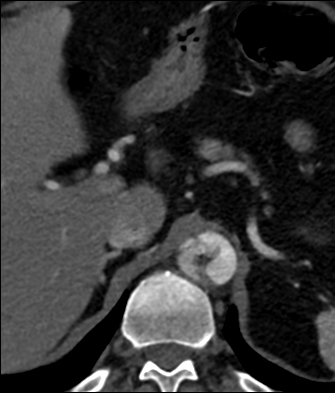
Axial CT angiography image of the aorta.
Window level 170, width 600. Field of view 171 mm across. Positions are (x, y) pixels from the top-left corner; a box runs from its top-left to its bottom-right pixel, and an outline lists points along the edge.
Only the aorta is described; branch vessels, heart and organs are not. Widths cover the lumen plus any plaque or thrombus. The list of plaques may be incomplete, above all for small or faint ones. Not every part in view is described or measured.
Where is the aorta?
(179, 232)-(235, 285).
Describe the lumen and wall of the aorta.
True lumen: outline (183, 244) (187, 246) (187, 250) (195, 249) (196, 251) (190, 263) (196, 267) (194, 273) (198, 276) (197, 279) (185, 273) (181, 268) (179, 257) (184, 252) (181, 248), along the right wall. False lumen: outline (206, 232) (221, 236) (235, 253) (235, 269) (222, 283) (215, 282) (206, 272) (208, 265) (220, 249) (216, 247) (211, 252) (198, 253) (195, 248) (200, 244) (198, 236), on the left side, near 270 HU. Non-calcified plaque or thrombus: outline (216, 249) (218, 252) (205, 268) (206, 274) (214, 283) (202, 285) (197, 282) (199, 276) (195, 270) (198, 267) (191, 261) (195, 254) (211, 253), on the right posterior side.
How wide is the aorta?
Diameter about 28 mm.
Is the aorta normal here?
Dissection.